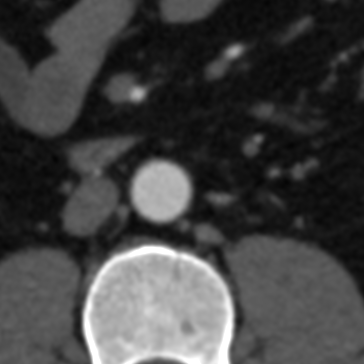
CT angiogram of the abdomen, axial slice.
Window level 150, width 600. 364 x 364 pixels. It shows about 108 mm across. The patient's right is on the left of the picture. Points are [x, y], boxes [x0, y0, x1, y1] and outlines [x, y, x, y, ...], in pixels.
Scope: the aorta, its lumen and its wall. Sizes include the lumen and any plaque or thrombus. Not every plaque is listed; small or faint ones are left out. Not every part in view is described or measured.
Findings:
Abdominal aorta outline [151, 164, 174, 166, 186, 180, 184, 205, 170, 217, 151, 217, 135, 201, 135, 180]: unremarkable, diameter about 16 mm.
Conclusion:
Normal aorta here.